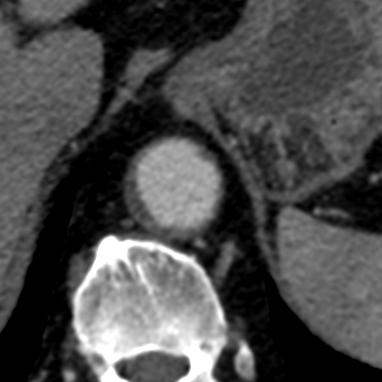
Axial CT angiogram image of the aorta.
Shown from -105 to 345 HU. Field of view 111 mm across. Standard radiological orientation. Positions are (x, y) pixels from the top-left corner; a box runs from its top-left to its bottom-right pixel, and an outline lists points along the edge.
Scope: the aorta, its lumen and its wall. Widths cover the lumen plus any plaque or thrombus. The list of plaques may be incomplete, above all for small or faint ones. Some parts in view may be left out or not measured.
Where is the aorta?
(127, 140)-(220, 233).
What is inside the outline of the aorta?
Lumen: about 180 HU. Non-calcified plaque or thrombus: outline (131, 169) (135, 170) (135, 189) (158, 229) (148, 226) (129, 203) (127, 177), along the right posterior wall, about 20 HU.
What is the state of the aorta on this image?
Single lumen, without aneurysm or stenosis.
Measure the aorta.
Diameter about 27 mm.